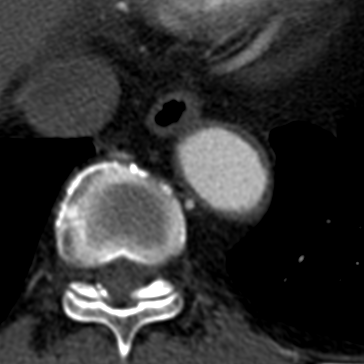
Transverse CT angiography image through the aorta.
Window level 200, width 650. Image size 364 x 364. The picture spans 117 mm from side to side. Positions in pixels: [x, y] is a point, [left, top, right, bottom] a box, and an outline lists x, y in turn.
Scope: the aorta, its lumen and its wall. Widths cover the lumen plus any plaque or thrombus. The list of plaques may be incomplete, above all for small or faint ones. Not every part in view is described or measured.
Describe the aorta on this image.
[{"segment": "aorta", "location": "outline [200, 119, 221, 119, 244, 128, 268, 154, 274, 193, 270, 203, 252, 219, 219, 219, 181, 187, 172, 167, 172, 148, 177, 136]", "finding": "single lumen, without aneurysm or stenosis", "size": "short axis about 28 mm (oblique cut)", "patent lumen": "outline [208, 128, 236, 134, 257, 153, 259, 164, 265, 170, 265, 185, 251, 208, 215, 208, 187, 180, 179, 147, 196, 132]", "non-calcified plaque or thrombus": "[246, 214], nearly circumferential, near 50 HU"}]